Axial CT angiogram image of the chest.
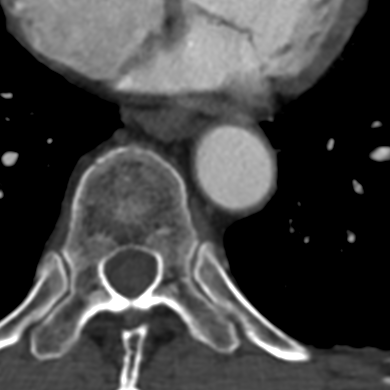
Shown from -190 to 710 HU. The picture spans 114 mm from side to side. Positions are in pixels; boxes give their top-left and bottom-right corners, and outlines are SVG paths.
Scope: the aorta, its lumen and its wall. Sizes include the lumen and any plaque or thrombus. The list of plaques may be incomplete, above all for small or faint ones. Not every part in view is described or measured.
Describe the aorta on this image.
Descending thoracic aorta x1=200 y1=128 x2=270 y2=207: single lumen, without aneurysm or stenosis, 24 x 21 mm. Contrast-filled lumen: near 410 HU.